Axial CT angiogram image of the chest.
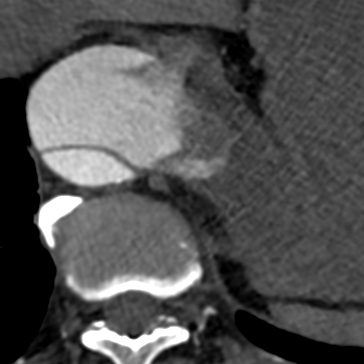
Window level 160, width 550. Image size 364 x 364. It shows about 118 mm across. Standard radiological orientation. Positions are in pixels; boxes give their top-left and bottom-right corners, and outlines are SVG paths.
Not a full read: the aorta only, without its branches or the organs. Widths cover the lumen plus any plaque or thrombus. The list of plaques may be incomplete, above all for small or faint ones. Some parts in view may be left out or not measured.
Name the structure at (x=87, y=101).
False lumen of the descending thoracic aorta.
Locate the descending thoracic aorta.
Outline M90 47L148 53L178 77L188 97L237 111L268 134L293 184V235L282 273L274 279L258 273L222 223L211 195L175 172L152 166L137 170L130 180L82 186L45 163L28 126L30 91L62 59Z.
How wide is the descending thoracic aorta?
Seen along its length, about 43 mm in width.
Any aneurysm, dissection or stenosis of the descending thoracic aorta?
Aneurysm with dissection.
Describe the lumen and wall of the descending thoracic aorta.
True lumen: outline M59 146H85L104 151L121 160L134 176L127 178L117 174L111 182L99 186L70 182L43 159L47 150Z, about 330 HU. False lumen: (x=87, y=101); (x=199, y=168). Non-calcified plaque or thrombus: outline M183 96L237 111L261 127L293 184L291 251L287 268L274 279H266L244 259L211 193L191 182L192 177H208L213 161L175 159L172 170L157 164L181 148L179 113L187 107L181 103Z, about 30 HU.